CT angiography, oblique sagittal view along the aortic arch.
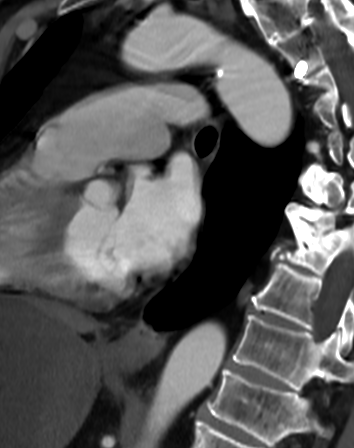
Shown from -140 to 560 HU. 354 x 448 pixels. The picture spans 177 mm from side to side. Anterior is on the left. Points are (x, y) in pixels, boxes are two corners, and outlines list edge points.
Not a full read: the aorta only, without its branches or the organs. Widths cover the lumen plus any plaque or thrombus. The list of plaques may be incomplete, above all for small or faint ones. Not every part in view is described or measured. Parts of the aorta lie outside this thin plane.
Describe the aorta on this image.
Aorta from the arch to the descending thoracic part outline (167, 13) (188, 15) (205, 23) (271, 66) (288, 94) (291, 113) (286, 133) (279, 142) (263, 144) (247, 134) (222, 99) (216, 86) (217, 65) (209, 60) (188, 67) (148, 72) (132, 67) (123, 59) (123, 43) (138, 27) (139, 21): not aneurysmal, dissected or narrowed, greatest width here about 29 mm. Calcified plaque: (220, 73).
Aorta from the descending thoracic part to the diaphragm outline (205, 324) (215, 325) (223, 334) (224, 349) (221, 361) (209, 383) (179, 407) (151, 441) (151, 434) (147, 436) (148, 420) (151, 418) (151, 408) (166, 364) (174, 348) (183, 338) (195, 328): no aneurysm, dissection or stenosis, greatest width here about 23 mm.